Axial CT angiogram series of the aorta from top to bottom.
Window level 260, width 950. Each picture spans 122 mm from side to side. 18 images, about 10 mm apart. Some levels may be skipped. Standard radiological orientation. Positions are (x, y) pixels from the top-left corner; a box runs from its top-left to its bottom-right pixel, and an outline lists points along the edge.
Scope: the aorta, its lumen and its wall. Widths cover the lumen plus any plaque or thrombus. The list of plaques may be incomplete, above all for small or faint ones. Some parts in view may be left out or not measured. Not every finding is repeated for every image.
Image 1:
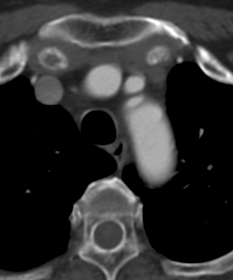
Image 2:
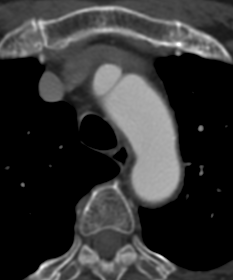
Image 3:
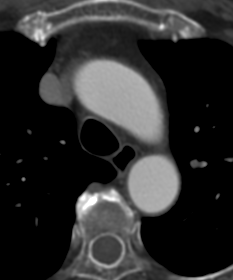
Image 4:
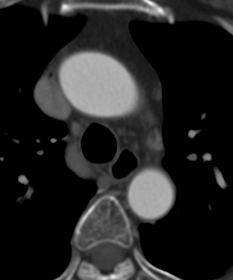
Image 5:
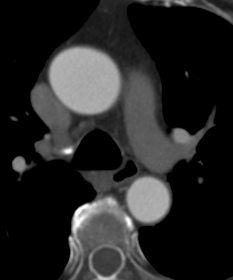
Image 4. Ascending aorta outline (80, 53) (99, 53) (108, 56) (127, 72) (136, 92) (135, 103) (129, 110) (122, 114) (97, 115) (77, 108) (68, 99) (61, 86) (61, 66) (71, 56): not aneurysmal, dissected or narrowed, short axis about 31 mm (oblique cut). Descending aorta outline (146, 170) (154, 170) (161, 174) (172, 190) (172, 200) (168, 207) (161, 214) (151, 218) (139, 215) (129, 202) (129, 188) (133, 180): not aneurysmal, dissected or narrowed, about 24 mm across.
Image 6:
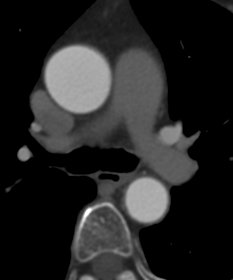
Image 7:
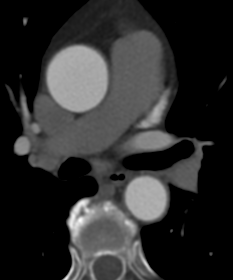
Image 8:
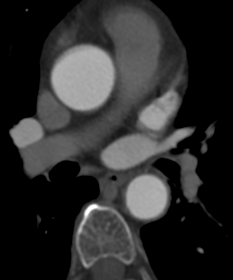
Image 6. Proximal ascending aorta outline (74, 46) (86, 47) (97, 53) (109, 70) (109, 88) (104, 100) (96, 108) (86, 111) (66, 109) (59, 104) (51, 95) (46, 82) (46, 69) (52, 57) (64, 48): not aneurysmal, dissected or narrowed, diameter about 34 mm. Descending aorta outline (142, 178) (150, 178) (158, 182) (167, 195) (163, 212) (153, 220) (139, 220) (133, 217) (128, 209) (128, 189) (136, 180): no aneurysm, dissection or stenosis, about 22 mm across.
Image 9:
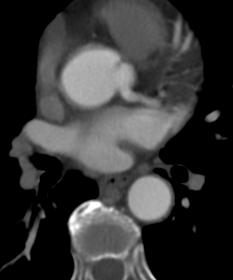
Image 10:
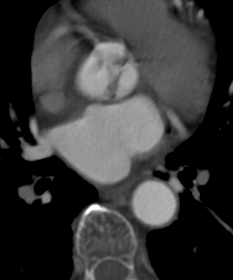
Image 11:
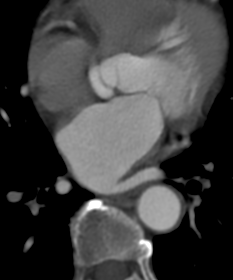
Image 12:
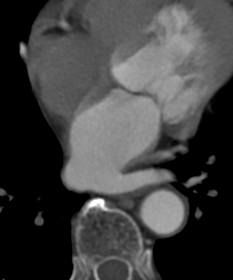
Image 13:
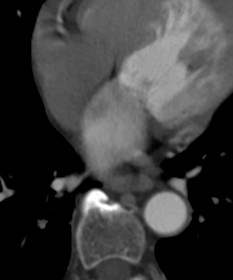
Image 11. Descending aorta outline (152, 187) (164, 187) (171, 191) (178, 200) (177, 218) (168, 228) (153, 228) (139, 215) (139, 201) (143, 193): single lumen, without aneurysm or stenosis, diameter about 22 mm.
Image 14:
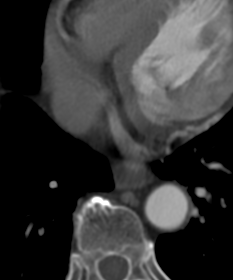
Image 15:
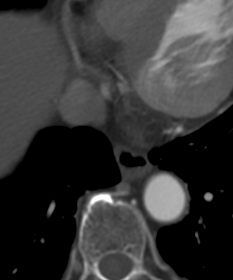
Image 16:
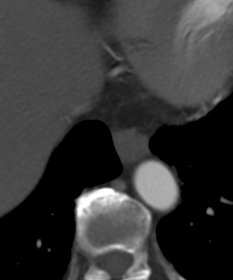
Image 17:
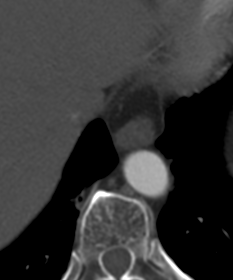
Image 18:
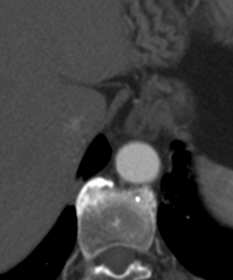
Image 17. Aorta outline (137, 152) (153, 153) (164, 165) (167, 183) (156, 195) (145, 194) (128, 181) (125, 174) (125, 164) (129, 157): no aneurysm, dissection or stenosis, short axis about 20 mm (oblique cut).
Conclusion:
Borderline calibre of the ascending aorta, seen on image 5. No dissection or stenosis on these images.